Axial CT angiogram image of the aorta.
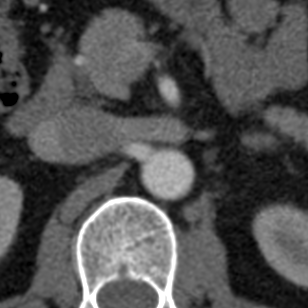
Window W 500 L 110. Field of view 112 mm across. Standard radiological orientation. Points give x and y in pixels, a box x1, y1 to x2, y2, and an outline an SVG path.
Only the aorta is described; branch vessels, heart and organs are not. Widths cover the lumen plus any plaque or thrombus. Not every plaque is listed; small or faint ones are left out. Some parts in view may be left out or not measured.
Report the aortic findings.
Aorta: x1=144 y1=151 x2=191 y2=196
- finding: no aneurysm, dissection or stenosis
- size: measuring 19 by 17 mm